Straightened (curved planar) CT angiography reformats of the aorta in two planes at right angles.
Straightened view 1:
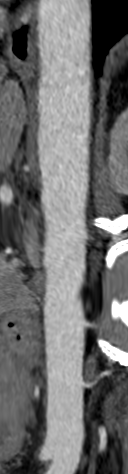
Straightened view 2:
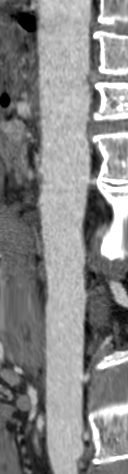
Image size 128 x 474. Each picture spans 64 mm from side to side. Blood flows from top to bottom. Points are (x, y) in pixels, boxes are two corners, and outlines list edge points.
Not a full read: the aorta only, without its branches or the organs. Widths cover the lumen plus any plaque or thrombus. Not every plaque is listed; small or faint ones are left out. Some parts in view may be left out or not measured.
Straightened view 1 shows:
Aorta from the descending thoracic part to the abdominal part (38, 0)-(89, 473): not aneurysmal, dissected or narrowed, up to about 25 mm wide on this picture.
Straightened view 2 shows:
Aorta from the descending thoracic part to the abdominal part (37, 0)-(90, 473): single lumen, without aneurysm or stenosis, up to about 25 mm wide on this picture.
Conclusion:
No aneurysm, dissection or stenosis here.